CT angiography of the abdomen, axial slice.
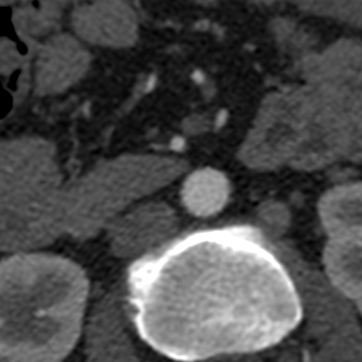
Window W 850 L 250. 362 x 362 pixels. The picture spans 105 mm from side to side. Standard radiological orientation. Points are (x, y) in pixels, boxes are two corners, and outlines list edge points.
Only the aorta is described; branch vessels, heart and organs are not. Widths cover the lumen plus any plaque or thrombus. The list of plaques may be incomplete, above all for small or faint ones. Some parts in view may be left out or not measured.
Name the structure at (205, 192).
Lumen of the abdominal aorta.
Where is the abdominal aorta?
(184, 170)-(227, 215).
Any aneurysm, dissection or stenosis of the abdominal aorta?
Unremarkable.
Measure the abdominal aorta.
About 13 mm across.
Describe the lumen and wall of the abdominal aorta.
Lumen: near 350 HU.